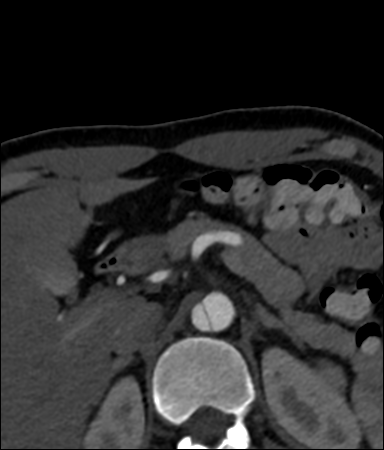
CT angiogram of the abdomen, axial slice.
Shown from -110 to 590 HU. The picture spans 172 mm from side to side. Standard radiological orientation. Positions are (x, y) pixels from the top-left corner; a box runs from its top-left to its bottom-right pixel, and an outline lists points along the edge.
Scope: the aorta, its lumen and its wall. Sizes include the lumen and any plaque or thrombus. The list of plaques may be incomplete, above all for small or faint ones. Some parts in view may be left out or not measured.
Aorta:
Abdominal aorta outline (211, 293) (224, 296) (233, 308) (233, 315) (221, 329) (202, 330) (192, 321) (192, 311): dissection, with two lumens, measuring 19 by 16 mm. True lumen: outline (211, 293) (224, 296) (233, 308) (230, 321) (221, 329) (210, 327) (206, 319) (207, 312) (203, 310) (203, 300). False lumen: outline (196, 305) (201, 305) (209, 330) (200, 329) (192, 321) (192, 311), along the right posterior wall, near 330 HU.
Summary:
Dissection of the abdominal aorta.